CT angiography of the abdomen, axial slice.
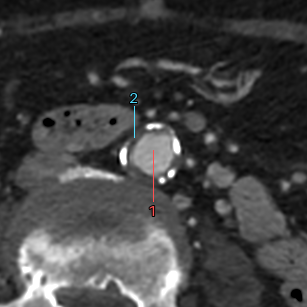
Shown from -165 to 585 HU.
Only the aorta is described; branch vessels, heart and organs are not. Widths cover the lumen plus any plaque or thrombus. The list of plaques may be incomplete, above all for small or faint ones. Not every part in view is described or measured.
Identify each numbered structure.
1. Lumen of the abdominal aorta.
2. Non-calcified wall material in the abdominal aorta.
Stenosis of the abdominal aorta. Aortic wall calcification.